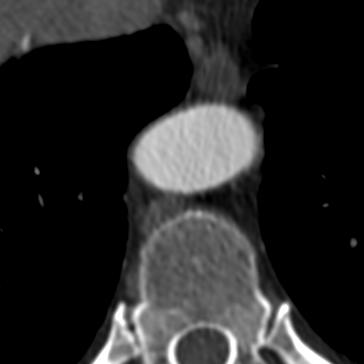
Axial CT angiogram image of the chest.
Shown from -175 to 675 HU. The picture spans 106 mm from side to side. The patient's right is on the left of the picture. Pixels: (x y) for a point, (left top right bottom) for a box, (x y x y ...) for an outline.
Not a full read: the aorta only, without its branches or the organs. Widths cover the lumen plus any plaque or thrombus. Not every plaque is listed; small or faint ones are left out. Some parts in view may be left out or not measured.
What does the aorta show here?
[{"segment": "descending aorta", "location": "outline (200 105 222 105 248 124 253 131 251 159 215 185 200 189 158 187 137 166 141 138 165 119)", "finding": "no aneurysm, dissection or stenosis", "size": "about 24 mm wide, cut at a slant", "lumen": "about 430 HU"}]